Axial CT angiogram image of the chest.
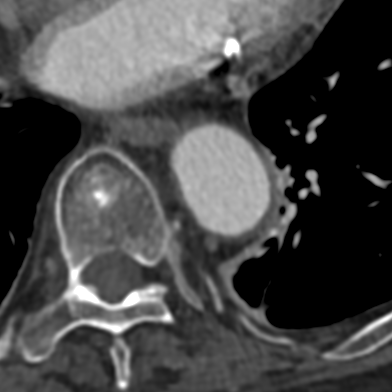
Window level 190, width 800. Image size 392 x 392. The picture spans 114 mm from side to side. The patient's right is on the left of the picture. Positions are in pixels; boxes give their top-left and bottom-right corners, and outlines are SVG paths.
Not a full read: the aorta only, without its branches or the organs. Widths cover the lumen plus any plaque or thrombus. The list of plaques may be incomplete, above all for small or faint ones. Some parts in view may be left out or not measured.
Aorta:
Descending aorta x1=174 y1=127 x2=267 y2=234: not aneurysmal, dissected or narrowed, about 24 mm wide, cut at a slant. Patent lumen: about 330 HU.
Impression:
No aneurysm, dissection or stenosis here.